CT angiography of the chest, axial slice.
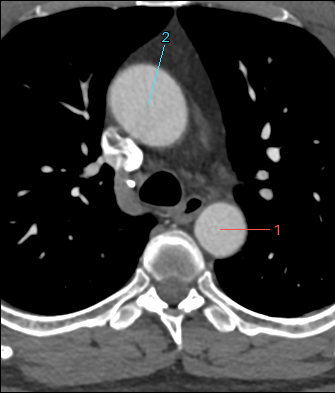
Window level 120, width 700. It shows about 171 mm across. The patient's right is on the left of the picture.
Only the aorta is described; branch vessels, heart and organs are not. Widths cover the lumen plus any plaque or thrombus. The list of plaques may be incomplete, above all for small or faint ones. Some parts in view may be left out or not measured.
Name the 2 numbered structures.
1. Patent lumen of the descending thoracic aorta.
2. Patent lumen of the ascending aorta.
Borderline calibre of the ascending aorta.